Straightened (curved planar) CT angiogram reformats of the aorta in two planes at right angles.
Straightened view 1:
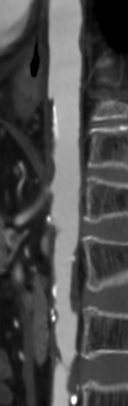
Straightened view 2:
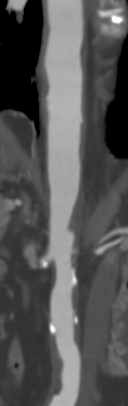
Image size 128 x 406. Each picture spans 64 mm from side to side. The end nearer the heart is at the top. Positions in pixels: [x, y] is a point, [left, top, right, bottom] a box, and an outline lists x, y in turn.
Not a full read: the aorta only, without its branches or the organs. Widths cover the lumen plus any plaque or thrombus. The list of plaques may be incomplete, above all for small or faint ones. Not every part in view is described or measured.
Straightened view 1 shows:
Aorta from the descending thoracic part to the abdominal part: [43, 0, 84, 282]
- finding: not aneurysmal, dissected or narrowed
- size: greatest width here about 19 mm
- non-calcified plaque or thrombus: outline [45, 102, 49, 103, 50, 131, 53, 135, 51, 155, 54, 163, 54, 174, 51, 181, 47, 183, 44, 180, 48, 172, 44, 155, 46, 148]; outline [50, 226, 53, 226, 56, 232, 52, 253, 49, 242]; [81, 143]
- wall calcification: [55, 120]
Abdominal aorta: [49, 275, 79, 405]
- finding: thickened wall, lumen only mildly narrowed
- size: up to about 14 mm wide on this picture
- contrast-filled lumen: [65, 328]
- non-calcified plaque or thrombus: outline [52, 335, 55, 337, 60, 357, 55, 359, 54, 364, 50, 361, 49, 356]; outline [73, 362, 76, 363, 77, 383, 74, 386, 75, 391, 70, 392, 68, 382]; outline [74, 275, 77, 276, 76, 290, 79, 300, 76, 312, 71, 309, 70, 298, 71, 277]
- wall calcification: [53, 318]; [73, 400]
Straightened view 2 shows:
Aorta from the descending thoracic part to the abdominal part: [39, 0, 87, 282]
- finding: single lumen, without aneurysm or stenosis
- size: up to about 22 mm wide on this picture
- non-calcified plaque or thrombus: [44, 113]; [75, 221]
- wall calcification: [74, 279]
Abdominal aorta: [47, 276, 80, 403]
- finding: wall thickening from plaque or thrombus, without a tight stenosis
- size: up to about 15 mm wide on this picture
- contrast-filled lumen: [65, 331]
- non-calcified plaque or thrombus: [56, 372]; [74, 298]
- wall calcification: [52, 328]; [74, 280]
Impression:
Wall thickening (plaque or thrombus) of the abdominal aorta. Calcified and non-calcified wall material.